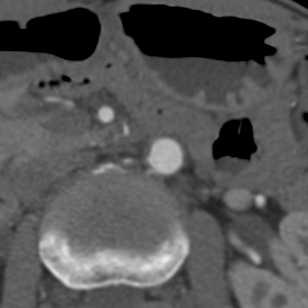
Transverse CT angiography image through the abdomen.
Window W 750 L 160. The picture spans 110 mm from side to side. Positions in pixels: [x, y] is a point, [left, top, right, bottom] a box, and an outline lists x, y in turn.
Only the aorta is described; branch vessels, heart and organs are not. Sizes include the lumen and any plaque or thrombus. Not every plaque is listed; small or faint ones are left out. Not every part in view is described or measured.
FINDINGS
Abdominal aorta [151, 139, 181, 172]: single lumen, without aneurysm or stenosis, 12 x 11 mm.
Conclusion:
No aneurysm, dissection or stenosis here.